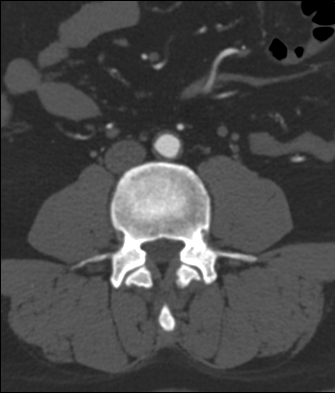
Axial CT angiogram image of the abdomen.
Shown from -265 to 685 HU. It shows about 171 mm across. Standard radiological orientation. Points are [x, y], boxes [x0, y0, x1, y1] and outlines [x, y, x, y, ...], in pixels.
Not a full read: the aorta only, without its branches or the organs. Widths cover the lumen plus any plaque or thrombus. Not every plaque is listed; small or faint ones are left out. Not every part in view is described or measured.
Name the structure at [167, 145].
Lumen of the abdominal aorta.
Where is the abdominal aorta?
[151, 130, 184, 160].
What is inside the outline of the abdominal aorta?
Lumen: [167, 145].
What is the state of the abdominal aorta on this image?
No aneurysm, dissection or stenosis.
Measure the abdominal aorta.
About 17 mm across.